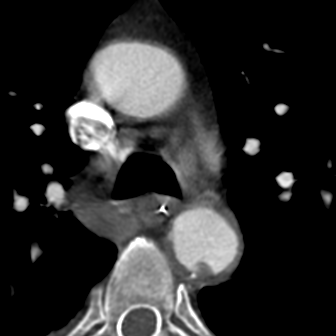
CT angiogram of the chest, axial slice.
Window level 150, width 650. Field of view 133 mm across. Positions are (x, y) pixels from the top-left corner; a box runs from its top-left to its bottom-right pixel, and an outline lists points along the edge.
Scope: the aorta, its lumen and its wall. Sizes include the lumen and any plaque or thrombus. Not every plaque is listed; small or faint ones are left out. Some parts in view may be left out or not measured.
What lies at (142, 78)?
Patent lumen of the ascending aorta.
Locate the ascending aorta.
Outline (115, 44) (156, 47) (164, 50) (180, 66) (180, 88) (176, 97) (163, 110) (150, 116) (134, 116) (99, 93) (94, 79) (94, 59) (104, 49).
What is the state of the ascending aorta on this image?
No aneurysm, dissection or stenosis.
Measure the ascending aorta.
About 28 mm wide, cut at a slant.
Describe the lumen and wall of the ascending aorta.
Patent lumen: near 320 HU.
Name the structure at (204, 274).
Non-calcified wall material in the descending thoracic aorta.
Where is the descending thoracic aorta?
Outline (199, 206) (211, 206) (227, 213) (236, 222) (243, 238) (243, 251) (236, 266) (227, 275) (212, 282) (198, 282) (183, 275) (174, 266) (167, 251) (167, 237) (174, 220) (181, 213).
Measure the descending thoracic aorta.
Measuring 30 by 30 mm.
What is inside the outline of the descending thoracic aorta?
Patent lumen: outline (196, 208) (207, 208) (234, 230) (236, 253) (218, 272) (214, 272) (204, 260) (196, 263) (197, 268) (193, 270) (177, 257) (172, 239) (174, 220) (181, 213). Non-calcified wall material: outline (169, 236) (176, 257) (189, 269) (187, 276) (172, 263) (167, 251), along the right posterior wall; outline (212, 208) (227, 213) (236, 222) (243, 238) (243, 251) (236, 266) (227, 275) (212, 282) (198, 282) (191, 278) (200, 261) (218, 273) (237, 253) (235, 230), on the left posterior side.
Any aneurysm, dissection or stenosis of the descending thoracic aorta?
Single lumen, without aneurysm or stenosis.